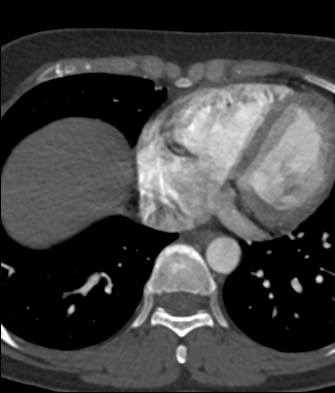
CT angiography of the chest, axial slice.
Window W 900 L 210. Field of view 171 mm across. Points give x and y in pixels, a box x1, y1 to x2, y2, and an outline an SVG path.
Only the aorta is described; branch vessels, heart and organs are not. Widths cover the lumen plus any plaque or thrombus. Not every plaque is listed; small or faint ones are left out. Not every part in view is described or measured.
Findings:
Descending thoracic aorta outline M218 238H228L237 245L236 264L228 271H217L207 261V249Z: unremarkable, 18 x 16 mm.
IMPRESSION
Normal aorta here.